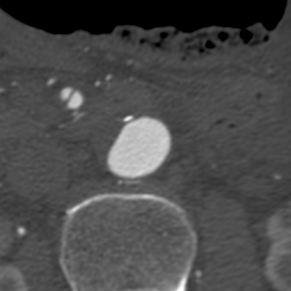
Axial CT angiography image of the abdomen.
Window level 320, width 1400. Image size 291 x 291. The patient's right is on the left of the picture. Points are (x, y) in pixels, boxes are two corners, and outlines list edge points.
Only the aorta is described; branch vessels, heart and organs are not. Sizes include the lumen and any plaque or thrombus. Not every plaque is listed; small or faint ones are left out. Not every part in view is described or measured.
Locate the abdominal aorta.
(108, 114)-(169, 177).
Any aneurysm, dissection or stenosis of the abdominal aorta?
No aneurysm, dissection or stenosis.
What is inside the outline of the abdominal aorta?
Patent lumen: about 670 HU. Calcified plaque: (128, 118), on the anterior side.